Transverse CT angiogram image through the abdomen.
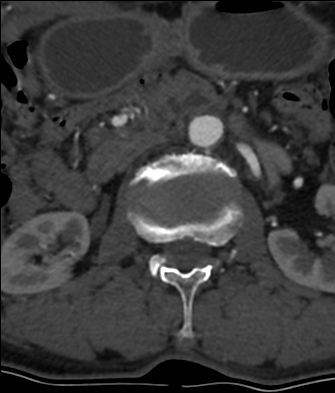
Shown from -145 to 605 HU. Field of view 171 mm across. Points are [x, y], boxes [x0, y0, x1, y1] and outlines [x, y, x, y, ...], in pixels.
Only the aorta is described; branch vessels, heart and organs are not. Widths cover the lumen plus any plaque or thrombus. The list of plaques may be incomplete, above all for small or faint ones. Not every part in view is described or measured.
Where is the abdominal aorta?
[189, 115, 223, 148].
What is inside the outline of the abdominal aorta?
Contrast-filled lumen: near 350 HU.
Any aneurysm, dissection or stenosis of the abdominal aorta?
Not aneurysmal, dissected or narrowed.
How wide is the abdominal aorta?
Measuring 18 by 17 mm.